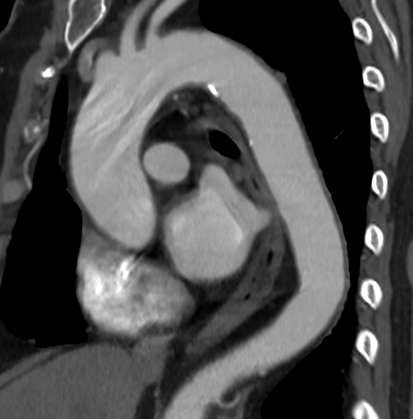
Oblique sagittal (candy-cane) CT angiography reformat of the thoracic aorta.
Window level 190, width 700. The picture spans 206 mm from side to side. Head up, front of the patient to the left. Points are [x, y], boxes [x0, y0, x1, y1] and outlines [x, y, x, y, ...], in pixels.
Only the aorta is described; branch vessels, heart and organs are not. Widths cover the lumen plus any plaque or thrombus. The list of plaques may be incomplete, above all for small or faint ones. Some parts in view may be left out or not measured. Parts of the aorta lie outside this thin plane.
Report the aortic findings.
Aorta from the ascending part to the descending thoracic part [71, 32, 348, 418]: single lumen, without aneurysm or stenosis, greatest width here about 33 mm. Calcified plaque: [212, 89].